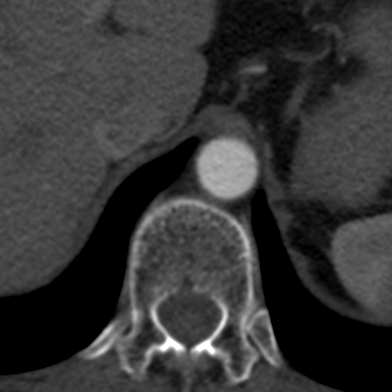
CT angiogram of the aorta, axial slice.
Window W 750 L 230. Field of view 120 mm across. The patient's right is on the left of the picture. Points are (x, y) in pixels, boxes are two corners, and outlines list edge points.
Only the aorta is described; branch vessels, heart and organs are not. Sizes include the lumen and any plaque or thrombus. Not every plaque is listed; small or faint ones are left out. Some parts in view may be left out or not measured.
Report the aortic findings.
Aorta (198, 139)-(256, 197): single lumen, without aneurysm or stenosis, diameter about 18 mm.